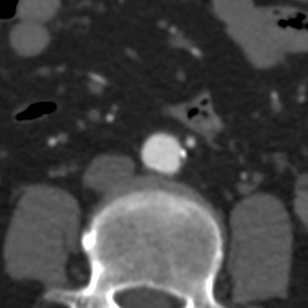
Axial CT angiography image of the abdomen.
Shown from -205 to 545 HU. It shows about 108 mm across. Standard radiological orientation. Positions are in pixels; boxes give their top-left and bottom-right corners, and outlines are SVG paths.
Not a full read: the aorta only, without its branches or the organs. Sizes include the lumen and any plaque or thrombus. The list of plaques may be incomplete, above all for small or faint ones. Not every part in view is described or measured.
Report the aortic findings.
Abdominal aorta x1=143 y1=134 x2=184 y2=172: single lumen, without aneurysm or stenosis, diameter about 14 mm. Wall calcification: (x=182, y=153), on the left side.